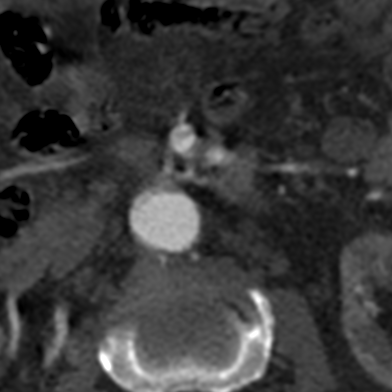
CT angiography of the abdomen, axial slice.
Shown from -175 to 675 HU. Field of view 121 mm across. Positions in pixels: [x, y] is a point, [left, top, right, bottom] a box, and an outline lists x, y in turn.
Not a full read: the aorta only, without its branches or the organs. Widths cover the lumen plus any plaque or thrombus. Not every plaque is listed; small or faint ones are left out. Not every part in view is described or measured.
Aorta:
Abdominal aorta outline [153, 195, 183, 195, 192, 204, 197, 230, 181, 249, 157, 247, 133, 227, 133, 211]: not aneurysmal, dissected or narrowed, measuring 20 by 17 mm.
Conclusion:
No aneurysm, dissection or stenosis here.